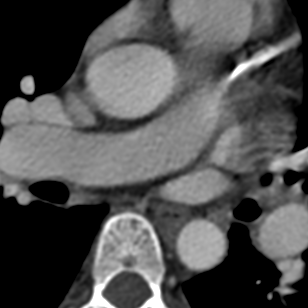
Transverse CT angiogram image through the chest.
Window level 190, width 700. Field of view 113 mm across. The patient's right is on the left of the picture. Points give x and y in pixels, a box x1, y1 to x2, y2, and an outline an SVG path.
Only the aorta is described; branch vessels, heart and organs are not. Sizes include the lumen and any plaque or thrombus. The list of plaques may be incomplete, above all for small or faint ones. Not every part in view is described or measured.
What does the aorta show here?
Proximal ascending aorta: outline M120 47H152L162 52L177 69L176 87L146 114L135 117L109 115L91 99L87 80L89 65L104 52Z
- finding: normal
- size: about 26 mm wide, cut at a slant
Descending thoracic aorta: outline M193 222L212 224L221 233L223 241L221 254L204 267H192L182 257L178 246L180 235Z
- finding: normal
- size: measuring 17 by 16 mm